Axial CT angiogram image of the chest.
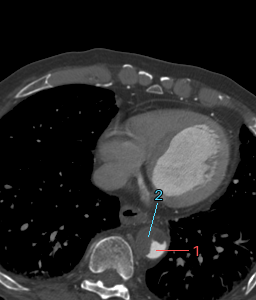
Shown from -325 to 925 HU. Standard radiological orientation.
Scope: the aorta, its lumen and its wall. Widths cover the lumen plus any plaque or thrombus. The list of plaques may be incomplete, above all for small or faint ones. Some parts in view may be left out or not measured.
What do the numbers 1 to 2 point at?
1. Lumen of the descending thoracic aorta.
2. Wall thickening in the descending thoracic aorta.
Non-enhancing wall thickening of the descending thoracic aorta.